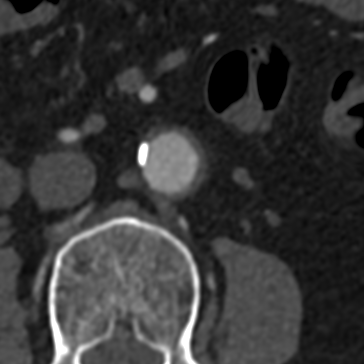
Axial CT angiography image of the abdomen.
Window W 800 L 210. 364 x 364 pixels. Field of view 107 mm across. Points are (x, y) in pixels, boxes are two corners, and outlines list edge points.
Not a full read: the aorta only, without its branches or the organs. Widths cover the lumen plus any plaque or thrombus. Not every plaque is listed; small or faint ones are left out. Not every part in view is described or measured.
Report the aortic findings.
Abdominal aorta (139, 131)-(207, 191): single lumen, without aneurysm or stenosis, 20 x 18 mm. Contrast-filled lumen: outline (170, 133) (179, 135) (196, 154) (196, 170) (191, 179) (175, 191) (158, 189) (146, 177) (151, 142), about 240 HU. Non-calcified wall material: (200, 150), on the left side, about 40 HU. Wall calcification: (142, 154), along the right wall.